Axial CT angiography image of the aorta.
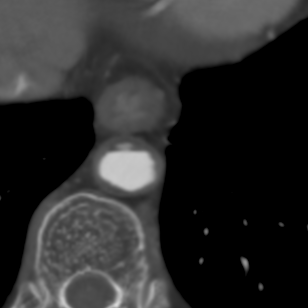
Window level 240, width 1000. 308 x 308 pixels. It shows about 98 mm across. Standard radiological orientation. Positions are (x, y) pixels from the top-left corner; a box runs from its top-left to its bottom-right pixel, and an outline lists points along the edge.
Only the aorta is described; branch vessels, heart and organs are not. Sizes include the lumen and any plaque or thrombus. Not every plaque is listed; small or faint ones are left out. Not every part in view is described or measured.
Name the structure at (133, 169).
Lumen of the aorta.
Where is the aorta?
(99, 149)-(155, 190).
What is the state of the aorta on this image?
No aneurysm, dissection or stenosis.
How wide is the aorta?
Short axis about 13 mm (oblique cut).
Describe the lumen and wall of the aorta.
Lumen: near 510 HU.